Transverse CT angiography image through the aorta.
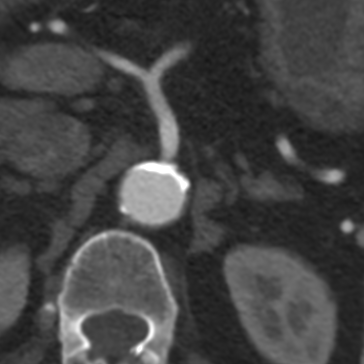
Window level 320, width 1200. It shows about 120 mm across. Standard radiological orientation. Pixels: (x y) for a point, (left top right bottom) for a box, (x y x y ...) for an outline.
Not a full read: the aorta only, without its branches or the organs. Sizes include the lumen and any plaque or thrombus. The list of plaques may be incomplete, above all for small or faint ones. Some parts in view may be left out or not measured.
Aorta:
Aorta (120 159 190 226): not aneurysmal, dissected or narrowed, diameter about 23 mm. Lumen: outline (128 174 145 174 150 182 163 184 172 180 183 198 180 213 159 226 133 220 130 205 120 200 120 186), on the posterior side, near 520 HU. Calcified plaque: (124 209), along the right posterior wall; (151 167), on the anterior side.
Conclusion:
No aneurysm, dissection or stenosis here. Aortic wall calcification.